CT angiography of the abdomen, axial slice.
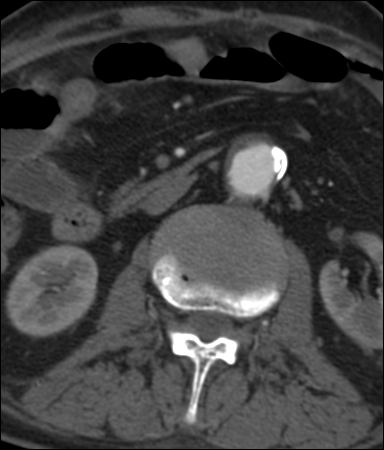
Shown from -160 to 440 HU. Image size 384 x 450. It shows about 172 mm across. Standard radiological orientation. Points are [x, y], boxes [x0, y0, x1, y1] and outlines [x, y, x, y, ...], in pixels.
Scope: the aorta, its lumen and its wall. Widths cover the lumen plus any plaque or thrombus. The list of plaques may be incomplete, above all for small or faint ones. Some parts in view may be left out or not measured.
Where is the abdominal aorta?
Outline [253, 146, 281, 149, 285, 154, 285, 170, 284, 174, 278, 180, 272, 180, 263, 192, 246, 194, 234, 188, 228, 180, 228, 173, 233, 166, 234, 158].
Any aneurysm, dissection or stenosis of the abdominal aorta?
Single lumen, without aneurysm or stenosis.
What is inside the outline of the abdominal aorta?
Contrast-filled lumen: [253, 170], about 250 HU. Wall calcification: [277, 153], on the left side.
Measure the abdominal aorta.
About 20 mm wide, cut at a slant.